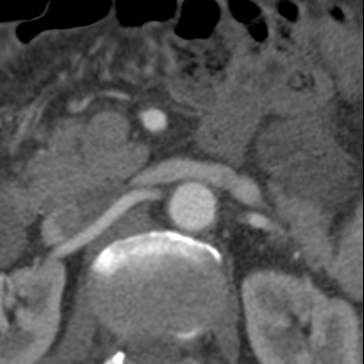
CT angiography of the abdomen, axial slice.
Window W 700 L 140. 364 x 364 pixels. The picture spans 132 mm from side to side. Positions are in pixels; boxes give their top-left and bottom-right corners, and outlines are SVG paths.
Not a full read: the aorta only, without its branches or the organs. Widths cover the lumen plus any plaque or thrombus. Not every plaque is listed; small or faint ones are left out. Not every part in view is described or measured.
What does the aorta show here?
[{"segment": "abdominal aorta", "location": "outline M189 183L204 187L212 195V218L199 228L181 226L172 217V198Z", "finding": "no aneurysm, dissection or stenosis", "size": "measuring 17 by 15 mm", "lumen": "about 280 HU"}]